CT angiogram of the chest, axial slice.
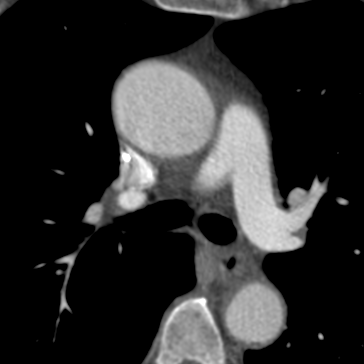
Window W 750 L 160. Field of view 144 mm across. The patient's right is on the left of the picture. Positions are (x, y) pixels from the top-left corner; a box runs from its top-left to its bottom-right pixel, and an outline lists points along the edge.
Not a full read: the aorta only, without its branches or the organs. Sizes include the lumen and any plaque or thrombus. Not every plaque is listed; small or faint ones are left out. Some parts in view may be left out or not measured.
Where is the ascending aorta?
Outline (148, 62) (169, 64) (187, 72) (204, 88) (211, 101) (213, 122) (209, 137) (190, 153) (170, 156) (148, 153) (119, 129) (115, 118) (117, 86) (133, 69).
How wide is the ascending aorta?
Diameter about 38 mm.
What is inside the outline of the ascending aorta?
Contrast-filled lumen: near 310 HU.
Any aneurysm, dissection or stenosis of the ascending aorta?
Borderline in width, below aneurysm size; no dissection or stenosis.
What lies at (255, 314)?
Contrast-filled lumen of the descending aorta.
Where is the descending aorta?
Outline (250, 284) (260, 284) (272, 291) (281, 307) (281, 323) (277, 331) (262, 344) (238, 343) (222, 329) (226, 301).
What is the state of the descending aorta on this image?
Not aneurysmal, dissected or narrowed.
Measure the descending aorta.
25 x 23 mm.
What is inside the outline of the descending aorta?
Contrast-filled lumen: near 290 HU.